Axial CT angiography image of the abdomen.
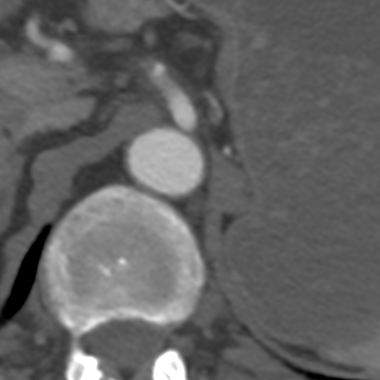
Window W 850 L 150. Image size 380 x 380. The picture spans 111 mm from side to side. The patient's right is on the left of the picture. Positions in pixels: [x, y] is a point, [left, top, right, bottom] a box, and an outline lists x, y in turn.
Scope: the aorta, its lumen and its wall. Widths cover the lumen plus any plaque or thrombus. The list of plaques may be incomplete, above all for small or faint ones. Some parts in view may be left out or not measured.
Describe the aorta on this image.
Abdominal aorta: [132, 132, 200, 190]
- finding: no aneurysm, dissection or stenosis
- size: 21 x 17 mm
- contrast-filled lumen: about 320 HU